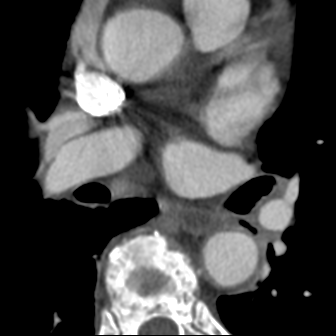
Axial CT angiogram image of the chest.
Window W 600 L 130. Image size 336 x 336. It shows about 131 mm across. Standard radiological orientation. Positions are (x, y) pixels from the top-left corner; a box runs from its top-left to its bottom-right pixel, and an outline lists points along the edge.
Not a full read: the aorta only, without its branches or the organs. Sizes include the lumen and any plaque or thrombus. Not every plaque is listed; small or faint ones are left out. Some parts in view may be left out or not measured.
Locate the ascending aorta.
(135, 56).
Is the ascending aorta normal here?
No dissection or stenosis seen.
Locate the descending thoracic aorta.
Outline (221, 231) (245, 233) (257, 244) (255, 270) (239, 284) (220, 285) (205, 268) (203, 249) (206, 242).
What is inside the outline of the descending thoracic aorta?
Patent lumen: about 260 HU.
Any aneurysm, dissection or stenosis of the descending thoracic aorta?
Not aneurysmal, dissected or narrowed.
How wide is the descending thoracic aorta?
Diameter about 22 mm.